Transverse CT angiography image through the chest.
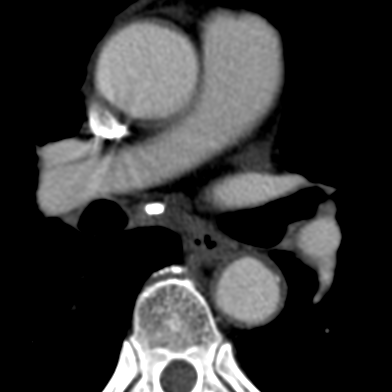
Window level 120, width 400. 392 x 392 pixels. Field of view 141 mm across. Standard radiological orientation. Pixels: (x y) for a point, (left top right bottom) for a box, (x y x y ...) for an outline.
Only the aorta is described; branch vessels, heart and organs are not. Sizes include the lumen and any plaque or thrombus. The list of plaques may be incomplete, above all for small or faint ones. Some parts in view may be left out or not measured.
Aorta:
Ascending aorta (96 23 196 116): borderline in width, below aneurysm size; no dissection or stenosis, diameter about 35 mm. Lumen: about 170 HU.
Descending aorta (212 253 285 325): not aneurysmal, dissected or narrowed, diameter about 27 mm. Lumen: outline (244 257 259 261 276 277 278 288 276 308 262 320 250 323 225 312 217 304 216 295 225 270). Non-calcified plaque or thrombus: (220 270), on the right anterior side; (272 267), on the left anterior side; (282 292), on the left side.
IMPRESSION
Borderline calibre of the ascending aorta. Atherosclerosis, with non-calcified plaque or thrombus.